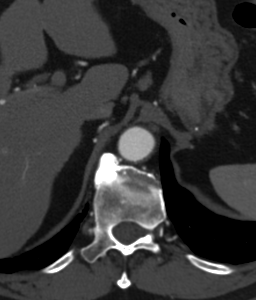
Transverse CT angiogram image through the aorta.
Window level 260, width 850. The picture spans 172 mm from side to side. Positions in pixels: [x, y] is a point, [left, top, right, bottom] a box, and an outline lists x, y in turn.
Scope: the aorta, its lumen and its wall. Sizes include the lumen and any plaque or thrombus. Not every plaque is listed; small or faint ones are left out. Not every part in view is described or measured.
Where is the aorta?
[119, 127, 153, 160].
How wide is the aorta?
24 x 22 mm.
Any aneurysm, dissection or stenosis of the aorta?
Single lumen, without aneurysm or stenosis.
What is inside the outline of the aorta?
Contrast-filled lumen: near 400 HU.